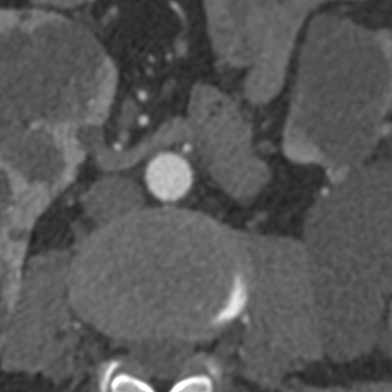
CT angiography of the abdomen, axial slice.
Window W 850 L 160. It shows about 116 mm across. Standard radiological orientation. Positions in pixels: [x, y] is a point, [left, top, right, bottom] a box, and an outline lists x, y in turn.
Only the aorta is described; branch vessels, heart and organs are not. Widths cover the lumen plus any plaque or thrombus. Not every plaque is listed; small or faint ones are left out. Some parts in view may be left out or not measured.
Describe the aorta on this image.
Abdominal aorta: [146, 154, 191, 200]
- finding: no aneurysm, dissection or stenosis
- size: measuring 14 by 13 mm